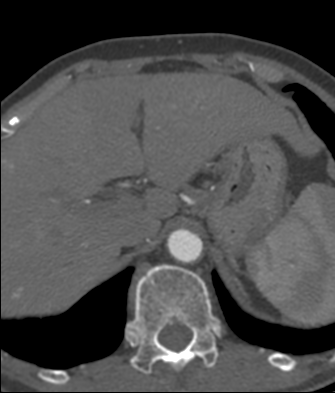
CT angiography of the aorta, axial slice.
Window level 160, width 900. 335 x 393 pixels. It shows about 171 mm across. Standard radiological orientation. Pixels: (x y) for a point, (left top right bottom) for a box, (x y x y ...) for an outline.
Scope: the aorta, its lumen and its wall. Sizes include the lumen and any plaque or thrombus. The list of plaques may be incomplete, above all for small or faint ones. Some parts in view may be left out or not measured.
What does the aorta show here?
Aorta outline (178 229 186 229 201 240 201 252 194 260 182 261 170 253 168 238): not aneurysmal, dissected or narrowed, 18 x 16 mm.